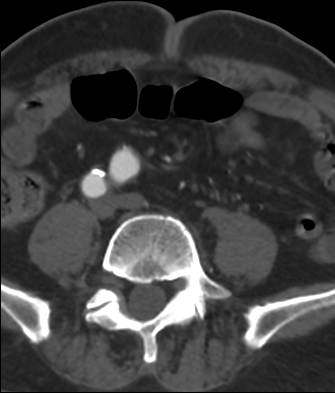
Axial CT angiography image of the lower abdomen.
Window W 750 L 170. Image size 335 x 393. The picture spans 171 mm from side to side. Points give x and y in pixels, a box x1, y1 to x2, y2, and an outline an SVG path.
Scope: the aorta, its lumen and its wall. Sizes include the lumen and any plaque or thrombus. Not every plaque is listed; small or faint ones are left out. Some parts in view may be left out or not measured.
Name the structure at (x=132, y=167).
Patent lumen of the left iliac artery.
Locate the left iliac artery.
(x=132, y=167).
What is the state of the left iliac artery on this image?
No dissection or stenosis seen.